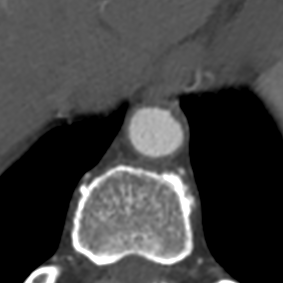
Axial CT angiography image of the aorta.
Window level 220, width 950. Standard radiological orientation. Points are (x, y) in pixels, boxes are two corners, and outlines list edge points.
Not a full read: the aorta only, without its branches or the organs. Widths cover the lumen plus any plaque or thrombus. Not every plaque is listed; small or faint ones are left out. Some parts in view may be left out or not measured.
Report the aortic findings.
Aorta outline (144, 108) (167, 111) (172, 121) (179, 125) (181, 139) (172, 151) (151, 156) (137, 149) (132, 142) (129, 127) (136, 114): not aneurysmal, dissected or narrowed.